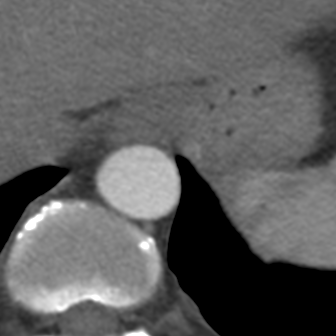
Transverse CT angiography image through the aorta.
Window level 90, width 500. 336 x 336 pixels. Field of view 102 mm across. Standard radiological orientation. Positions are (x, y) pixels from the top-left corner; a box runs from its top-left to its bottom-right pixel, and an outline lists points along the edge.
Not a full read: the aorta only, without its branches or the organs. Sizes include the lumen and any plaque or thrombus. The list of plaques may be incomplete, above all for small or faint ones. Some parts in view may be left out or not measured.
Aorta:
Aorta outline (134, 148) (158, 150) (174, 166) (176, 197) (161, 215) (129, 215) (114, 206) (100, 190) (100, 175) (107, 161) (123, 150): no aneurysm, dissection or stenosis, about 23 mm across. Lumen: about 200 HU.
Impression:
No aneurysm, dissection or stenosis here.